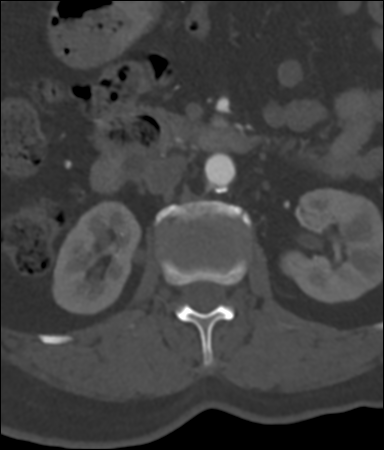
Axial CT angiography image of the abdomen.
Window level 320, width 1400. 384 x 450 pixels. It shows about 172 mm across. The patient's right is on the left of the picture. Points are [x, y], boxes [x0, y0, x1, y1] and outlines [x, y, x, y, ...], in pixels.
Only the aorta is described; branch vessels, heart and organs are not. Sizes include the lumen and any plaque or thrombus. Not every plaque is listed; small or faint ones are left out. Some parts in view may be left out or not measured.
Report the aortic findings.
Abdominal aorta outline [213, 155, 226, 155, 233, 164, 234, 175, 225, 191, 218, 191, 209, 184, 206, 162]: single lumen, without aneurysm or stenosis, about 13 mm wide, cut at a slant. Lumen: about 540 HU. Wall calcification: [219, 190], on the posterior side.